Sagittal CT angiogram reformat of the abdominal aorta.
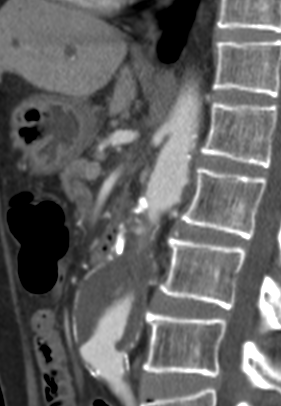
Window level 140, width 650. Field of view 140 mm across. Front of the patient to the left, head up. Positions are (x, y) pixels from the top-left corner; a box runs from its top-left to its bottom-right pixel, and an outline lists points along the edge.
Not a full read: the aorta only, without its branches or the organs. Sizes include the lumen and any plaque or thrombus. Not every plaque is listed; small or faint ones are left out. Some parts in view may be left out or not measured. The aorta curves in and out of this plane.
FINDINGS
Abdominal aorta outline (186, 92) (203, 95) (196, 98) (199, 111) (195, 113) (193, 133) (199, 140) (196, 143) (199, 149) (194, 153) (196, 166) (192, 191) (170, 207) (149, 207) (149, 199) (139, 199) (148, 188) (160, 156) (158, 153) (170, 139) (164, 132) (164, 125) (180, 98) (173, 95): not aneurysmal, dissected or narrowed, greatest width here about 20 mm. Non-calcified plaque or thrombus: (187, 188); (192, 152). Calcified plaque: (143, 199).
Abdominal aorta outline (138, 200) (149, 200) (149, 208) (172, 211) (157, 213) (161, 217) (152, 245) (156, 276) (149, 278) (155, 281) (144, 290) (141, 332) (130, 349) (128, 369) (122, 377) (97, 379) (86, 369) (75, 346) (74, 293) (95, 263) (113, 253) (110, 248) (129, 216) (125, 213): aneurysmal, up to about 34 mm wide on this picture. Lumen: outline (125, 298) (130, 300) (128, 313) (120, 338) (113, 343) (113, 349) (121, 354) (122, 368) (118, 371) (121, 376) (103, 377) (99, 369) (86, 361) (81, 347) (94, 336) (99, 321) (107, 311). Non-calcified plaque or thrombus: (116, 281). Calcified plaque: (119, 249); (143, 201).
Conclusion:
Aneurysm of the abdominal aorta. Calcified and non-calcified wall material.